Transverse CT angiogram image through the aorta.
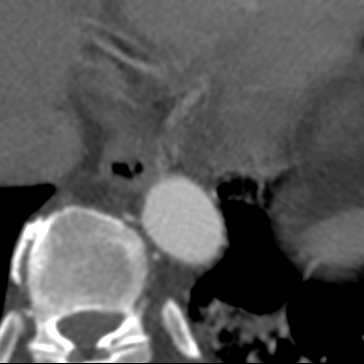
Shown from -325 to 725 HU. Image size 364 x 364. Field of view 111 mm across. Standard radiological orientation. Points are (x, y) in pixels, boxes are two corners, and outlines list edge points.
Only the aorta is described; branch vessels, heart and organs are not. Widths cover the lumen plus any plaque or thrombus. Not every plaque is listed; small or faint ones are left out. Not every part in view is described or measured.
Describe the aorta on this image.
Aorta outline (163, 177) (185, 177) (210, 197) (221, 219) (221, 244) (207, 260) (185, 262) (174, 257) (163, 251) (143, 226) (145, 197): single lumen, without aneurysm or stenosis, short axis about 22 mm (oblique cut).